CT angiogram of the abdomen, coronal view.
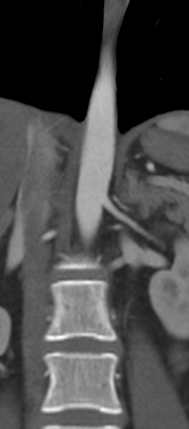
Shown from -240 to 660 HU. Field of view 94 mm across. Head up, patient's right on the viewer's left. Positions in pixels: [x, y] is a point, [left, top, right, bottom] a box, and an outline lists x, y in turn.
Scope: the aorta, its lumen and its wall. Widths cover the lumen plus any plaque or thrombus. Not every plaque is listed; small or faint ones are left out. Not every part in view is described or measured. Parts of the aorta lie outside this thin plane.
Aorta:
Aorta from the diaphragm to the abdominal part [77, 59, 113, 231]: unremarkable, greatest width here about 14 mm.
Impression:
Normal aorta here.